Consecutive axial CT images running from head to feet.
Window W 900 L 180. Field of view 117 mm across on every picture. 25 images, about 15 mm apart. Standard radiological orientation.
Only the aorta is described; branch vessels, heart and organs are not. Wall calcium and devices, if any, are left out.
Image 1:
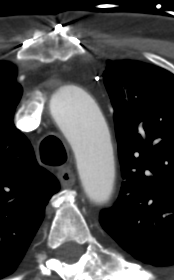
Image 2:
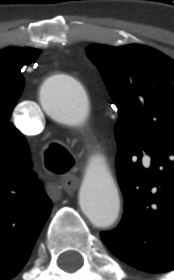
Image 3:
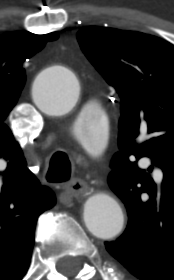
Images 1-3 pass through the ascending aorta, aortic arch and descending thoracic aorta.
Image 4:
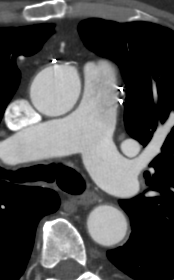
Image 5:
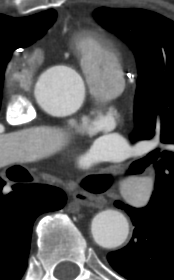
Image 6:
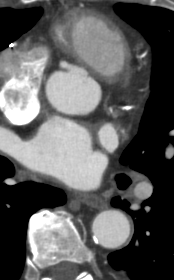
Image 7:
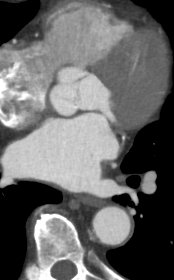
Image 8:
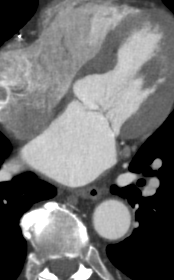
Images 4 to 8: ascending aorta and descending thoracic aorta.
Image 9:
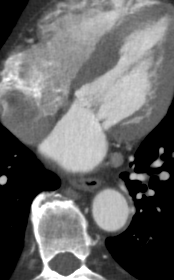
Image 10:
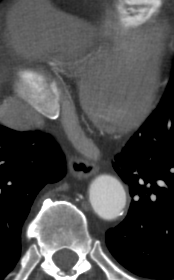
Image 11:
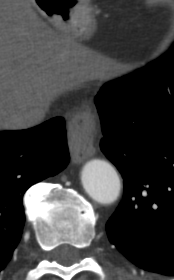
Images 9 to 11: descending thoracic aorta.
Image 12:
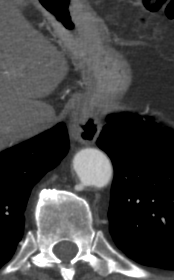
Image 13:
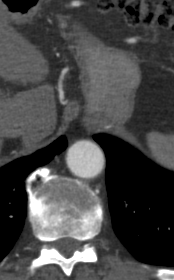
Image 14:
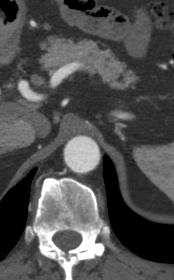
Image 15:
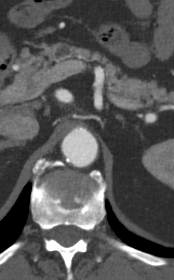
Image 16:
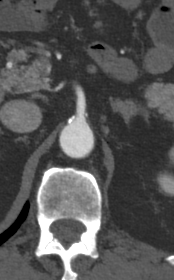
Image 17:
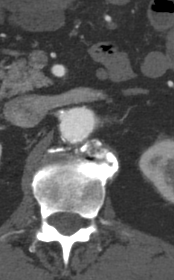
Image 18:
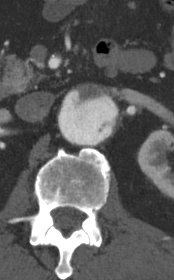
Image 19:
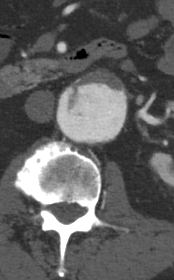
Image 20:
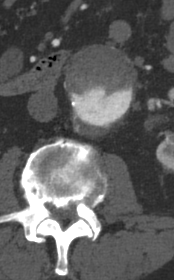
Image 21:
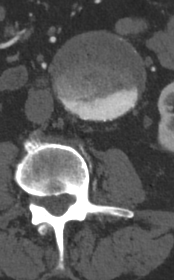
Images 19 to 21: abdominal aorta.
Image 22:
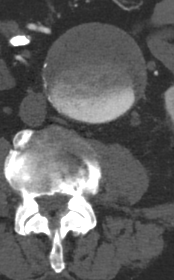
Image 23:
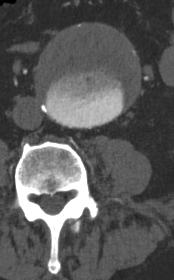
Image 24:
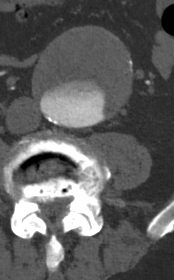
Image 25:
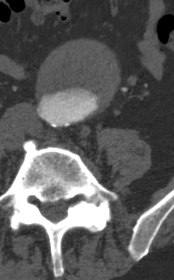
Images 22-25 pass through the abdominal aorta.
Arterial phase. Attenuation in the aorta is near 400 HU.